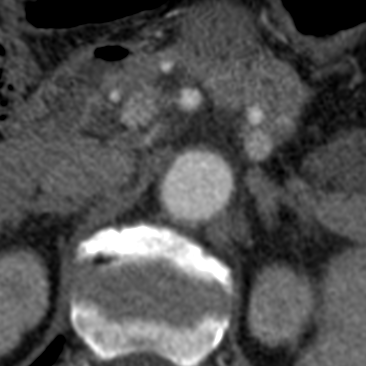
CT angiogram of the aorta, axial slice.
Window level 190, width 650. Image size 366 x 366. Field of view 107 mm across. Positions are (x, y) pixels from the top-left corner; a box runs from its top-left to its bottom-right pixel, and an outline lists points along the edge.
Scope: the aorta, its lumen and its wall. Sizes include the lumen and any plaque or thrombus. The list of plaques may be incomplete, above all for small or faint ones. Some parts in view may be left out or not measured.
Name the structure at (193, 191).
Contrast-filled lumen of the aorta.
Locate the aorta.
Outline (186, 153) (212, 153) (231, 172) (226, 200) (207, 219) (174, 216) (163, 198) (165, 176).
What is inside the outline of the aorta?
Contrast-filled lumen: near 290 HU.
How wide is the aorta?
About 20 mm across.
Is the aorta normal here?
Single lumen, without aneurysm or stenosis.